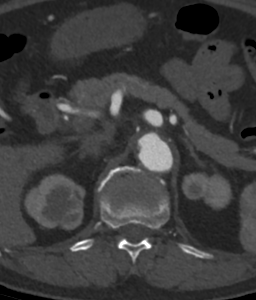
Transverse CT angiography image through the abdomen.
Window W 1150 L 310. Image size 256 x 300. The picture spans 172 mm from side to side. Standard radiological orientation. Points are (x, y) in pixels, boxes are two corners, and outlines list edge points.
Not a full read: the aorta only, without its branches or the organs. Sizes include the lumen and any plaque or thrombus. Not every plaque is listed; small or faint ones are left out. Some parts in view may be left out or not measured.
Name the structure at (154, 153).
Patent lumen of the abdominal aorta.
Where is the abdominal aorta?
(138, 132)-(172, 172).
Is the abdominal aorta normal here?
Single lumen, without aneurysm or stenosis.
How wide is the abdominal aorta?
Short axis about 21 mm (oblique cut).
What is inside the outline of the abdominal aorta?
Patent lumen: about 550 HU.